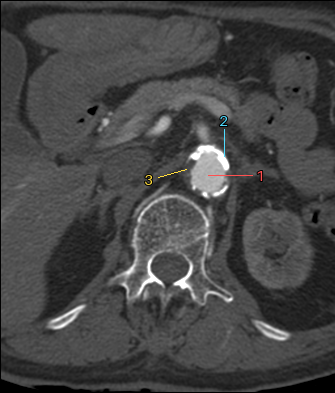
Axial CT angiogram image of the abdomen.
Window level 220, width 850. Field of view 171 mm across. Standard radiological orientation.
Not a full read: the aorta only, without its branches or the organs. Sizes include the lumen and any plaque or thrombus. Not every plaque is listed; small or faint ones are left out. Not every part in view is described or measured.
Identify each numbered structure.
1. Lumen of the abdominal aorta.
2. Calcified plaque in the abdominal aorta.
3. Non-calcified wall material in the abdominal aorta.
Wall thickening (plaque or thrombus) of the abdominal aorta. Calcified plaque.